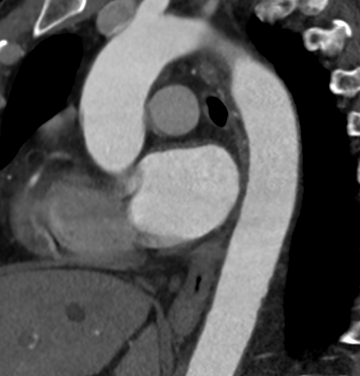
Oblique sagittal (candy-cane) CT angiogram reformat of the thoracic aorta.
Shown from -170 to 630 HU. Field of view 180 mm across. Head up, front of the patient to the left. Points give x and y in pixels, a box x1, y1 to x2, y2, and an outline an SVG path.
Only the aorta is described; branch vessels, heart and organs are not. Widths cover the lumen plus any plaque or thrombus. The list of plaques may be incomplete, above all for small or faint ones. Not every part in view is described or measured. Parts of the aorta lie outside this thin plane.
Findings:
Aorta from the ascending part to the arch outline M134 11L157 13L161 20L172 24H188L189 21L181 20L200 19L206 24L207 28L203 29L211 39L166 63L151 84L144 102V138L131 164L127 168H102L86 147L79 112L81 96L96 57Z: no aneurysm, dissection or stenosis, greatest width here about 32 mm.
Aorta from the descending thoracic part to the diaphragm outline M235 48L272 72L286 90L298 136L295 199L274 273L261 298L252 332L233 375H185L213 305L249 179V140L232 95Z: single lumen, without aneurysm or stenosis, up to about 25 mm wide on this picture.
Conclusion:
No aneurysm, dissection or stenosis here.